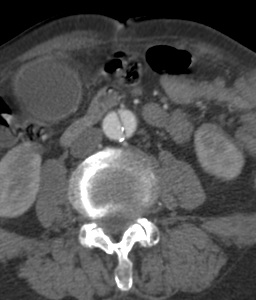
CT angiogram of the abdomen, axial slice.
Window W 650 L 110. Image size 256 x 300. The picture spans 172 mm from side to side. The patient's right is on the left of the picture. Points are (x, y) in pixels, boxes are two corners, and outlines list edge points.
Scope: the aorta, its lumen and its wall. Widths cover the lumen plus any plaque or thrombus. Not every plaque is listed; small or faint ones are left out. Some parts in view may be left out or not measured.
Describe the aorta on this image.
Abdominal aorta outline (120, 111) (129, 112) (134, 119) (132, 131) (122, 141) (110, 137) (104, 130) (105, 118) (109, 114): dissected, with a true and a false lumen, measuring 22 by 19 mm. True lumen: (111, 124), on the right side, about 250 HU. False lumen: (129, 124), on the left side, near 250 HU. Calcified plaque: (121, 139), on the posterior side.